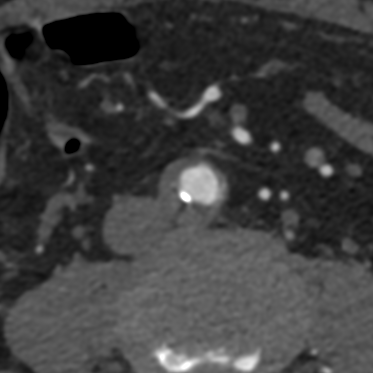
Transverse CT angiography image through the abdomen.
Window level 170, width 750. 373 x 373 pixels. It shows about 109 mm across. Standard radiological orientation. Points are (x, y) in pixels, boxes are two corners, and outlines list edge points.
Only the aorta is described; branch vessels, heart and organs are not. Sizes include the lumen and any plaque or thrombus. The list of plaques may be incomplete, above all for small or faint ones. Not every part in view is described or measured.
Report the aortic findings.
Abdominal aorta (160, 161)-(222, 222): dissection, diameter about 18 mm. True lumen: outline (200, 164) (210, 168) (217, 180) (219, 197) (209, 204) (191, 201) (188, 189) (179, 185) (179, 175), on the left anterior side. False lumen: (186, 214), along the right posterior wall, about 50 HU. Calcified plaque: (185, 197), on the right side.